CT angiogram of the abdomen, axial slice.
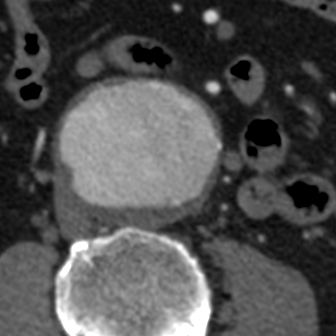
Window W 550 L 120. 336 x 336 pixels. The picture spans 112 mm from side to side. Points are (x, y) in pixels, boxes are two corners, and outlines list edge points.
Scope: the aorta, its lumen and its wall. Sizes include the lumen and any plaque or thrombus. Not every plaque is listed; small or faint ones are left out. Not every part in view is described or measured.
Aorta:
Abdominal aorta outline (119, 71) (151, 75) (189, 95) (214, 118) (222, 138) (222, 170) (214, 190) (195, 209) (153, 227) (125, 227) (105, 219) (65, 177) (56, 156) (56, 124) (65, 103) (87, 81): aneurysmal dilatation, short axis about 50 mm (oblique cut). Lumen: outline (149, 81) (169, 85) (200, 106) (220, 142) (216, 158) (200, 190) (179, 205) (172, 205) (170, 197) (155, 205) (91, 203) (73, 187) (75, 170) (63, 160) (61, 133) (67, 115) (101, 87) (110, 89). Non-calcified plaque or thrombus: (67, 170), on the right side; outline (119, 71) (143, 73) (149, 75) (150, 80) (131, 80) (122, 86) (115, 84) (93, 90) (66, 115) (59, 134) (60, 144) (56, 145) (58, 116) (73, 93) (99, 75), along the right anterior wall; outline (217, 157) (222, 158) (222, 170) (214, 190) (195, 209) (167, 223) (125, 227) (105, 219) (97, 211) (98, 206) (117, 208) (166, 203) (179, 206) (201, 190), along the left posterior wall.
IMPRESSION
Aneurysm of the abdominal aorta. Non-calcified plaque or thrombus.